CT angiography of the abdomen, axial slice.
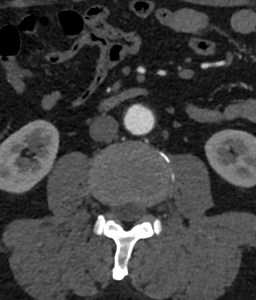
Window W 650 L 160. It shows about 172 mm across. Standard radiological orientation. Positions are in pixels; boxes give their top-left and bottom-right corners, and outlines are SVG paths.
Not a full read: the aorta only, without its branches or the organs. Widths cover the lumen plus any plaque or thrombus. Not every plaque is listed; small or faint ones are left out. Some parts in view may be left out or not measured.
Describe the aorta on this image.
[{"segment": "abdominal aorta", "location": "outline M133 106L142 107L150 112L153 122L146 132L134 133L126 126L125 117Z", "finding": "normal", "size": "diameter about 19 mm", "patent lumen": "about 320 HU"}]